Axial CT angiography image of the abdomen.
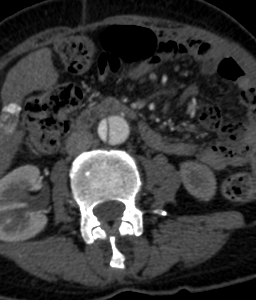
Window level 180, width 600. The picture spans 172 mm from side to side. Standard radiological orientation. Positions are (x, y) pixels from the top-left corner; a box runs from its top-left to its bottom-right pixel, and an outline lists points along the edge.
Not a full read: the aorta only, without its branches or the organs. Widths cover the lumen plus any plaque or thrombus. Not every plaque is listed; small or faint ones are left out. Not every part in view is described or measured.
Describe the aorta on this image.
[{"segment": "abdominal aorta", "location": "outline (111, 116) (121, 117) (128, 126) (126, 137) (118, 143) (110, 143) (103, 140) (98, 133) (100, 122)", "finding": "dissection, with two lumens", "size": "about 20 mm across", "true lumen": "outline (103, 119) (106, 119) (107, 122) (105, 140) (103, 140) (98, 133) (99, 124), along the right wall, about 320 HU", "false lumen": "(119, 126), on the left side, near 260 HU"}]